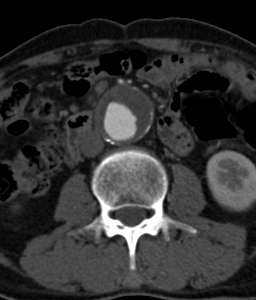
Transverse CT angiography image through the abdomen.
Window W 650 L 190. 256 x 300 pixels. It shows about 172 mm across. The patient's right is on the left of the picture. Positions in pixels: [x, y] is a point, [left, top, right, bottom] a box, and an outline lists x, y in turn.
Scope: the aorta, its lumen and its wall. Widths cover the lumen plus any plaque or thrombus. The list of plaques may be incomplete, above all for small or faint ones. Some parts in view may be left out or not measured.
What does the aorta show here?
Abdominal aorta: outline [120, 85, 128, 85, 142, 90, 150, 98, 154, 108, 153, 121, 148, 130, 142, 136, 123, 145, 117, 145, 107, 141, 100, 134, 96, 124, 96, 109, 100, 99, 108, 90]
- finding: aneurysm
- size: diameter about 40 mm
- patent lumen: outline [110, 103, 122, 105, 135, 117, 133, 122, 135, 130, 131, 136, 122, 139, 114, 139, 105, 129, 104, 121], on the right posterior side
- non-calcified plaque or thrombus: [137, 102]